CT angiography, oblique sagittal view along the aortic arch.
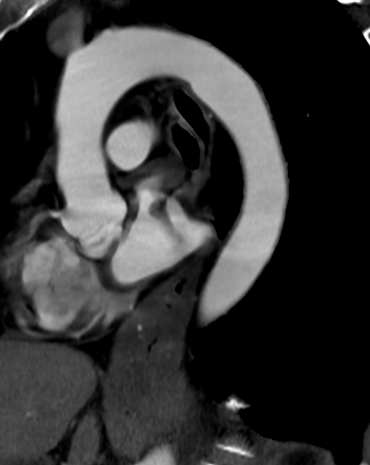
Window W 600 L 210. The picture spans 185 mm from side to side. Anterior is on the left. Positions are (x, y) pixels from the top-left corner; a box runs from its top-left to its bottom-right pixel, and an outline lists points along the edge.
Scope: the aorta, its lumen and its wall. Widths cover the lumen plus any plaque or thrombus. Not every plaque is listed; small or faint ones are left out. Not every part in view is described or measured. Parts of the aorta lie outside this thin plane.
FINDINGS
Aorta from the ascending part to the descending thoracic part outline (132, 29) (166, 32) (219, 52) (253, 82) (275, 137) (285, 196) (272, 250) (242, 294) (214, 316) (203, 311) (203, 297) (245, 211) (248, 175) (228, 125) (189, 81) (164, 72) (135, 81) (102, 122) (98, 141) (105, 176) (58, 176) (54, 110) (69, 56) (104, 32): single lumen, without aneurysm or stenosis, up to about 30 mm wide on this picture.
IMPRESSION
No aneurysm, dissection or stenosis here.